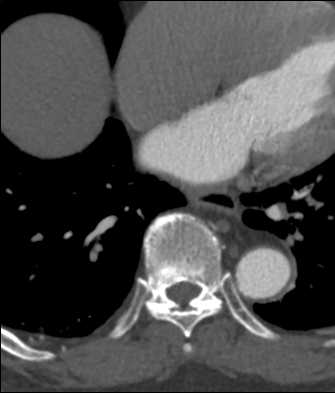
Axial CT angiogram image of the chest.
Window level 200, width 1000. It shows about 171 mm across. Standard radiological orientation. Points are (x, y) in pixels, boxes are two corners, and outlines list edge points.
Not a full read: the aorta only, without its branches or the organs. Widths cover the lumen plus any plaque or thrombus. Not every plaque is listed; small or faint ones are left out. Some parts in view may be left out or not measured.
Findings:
Descending thoracic aorta (237, 249)-(290, 298): no aneurysm, dissection or stenosis, 29 x 25 mm. Lumen: near 410 HU.
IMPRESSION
No aneurysm, dissection or stenosis here.